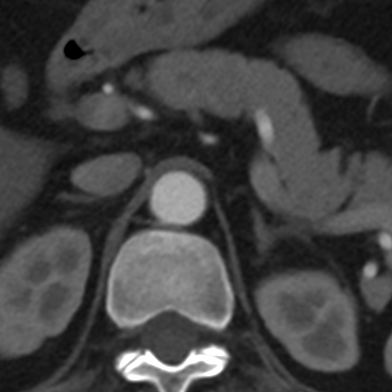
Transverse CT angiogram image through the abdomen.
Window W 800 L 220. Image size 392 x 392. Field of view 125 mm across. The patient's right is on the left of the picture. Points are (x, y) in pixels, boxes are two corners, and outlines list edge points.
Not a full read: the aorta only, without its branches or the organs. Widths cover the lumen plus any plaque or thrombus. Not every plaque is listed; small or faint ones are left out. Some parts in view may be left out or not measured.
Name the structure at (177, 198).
Lumen of the abdominal aorta.
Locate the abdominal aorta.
(149, 171)-(205, 226).
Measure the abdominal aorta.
Measuring 19 by 18 mm.
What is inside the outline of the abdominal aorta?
Lumen: near 340 HU.
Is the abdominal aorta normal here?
Single lumen, without aneurysm or stenosis.